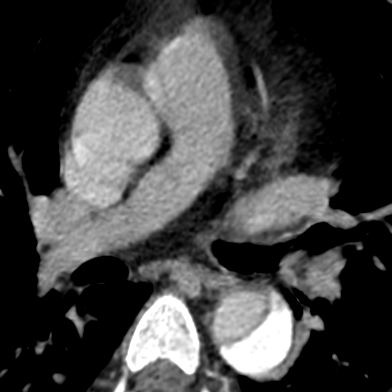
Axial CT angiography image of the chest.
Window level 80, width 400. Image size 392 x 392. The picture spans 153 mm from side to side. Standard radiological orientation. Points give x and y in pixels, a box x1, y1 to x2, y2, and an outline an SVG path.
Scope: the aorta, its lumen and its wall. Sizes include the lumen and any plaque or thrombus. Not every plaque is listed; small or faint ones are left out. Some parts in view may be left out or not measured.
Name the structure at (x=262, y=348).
False lumen of the descending thoracic aorta.
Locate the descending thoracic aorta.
x1=213 y1=283 x2=299 y2=375.
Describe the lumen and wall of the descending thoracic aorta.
True lumen: outline M239 292L260 296L258 299L263 302L258 315L260 318L248 332L220 341L213 329L216 310L222 311L223 299Z, on the right anterior side. False lumen: outline M271 292H275L291 311V345L282 361L266 375L239 372L221 355L220 347L227 340H241L242 335L263 321L269 313Z, on the left posterior side, near 310 HU. Non-calcified wall material: (x=256, y=288), on the anterior side; (x=295, y=341), on the left posterior side.
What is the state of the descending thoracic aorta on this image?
Dissected, with a true and a false lumen.
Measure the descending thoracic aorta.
Measuring 38 by 32 mm.